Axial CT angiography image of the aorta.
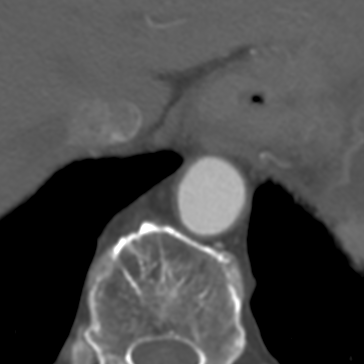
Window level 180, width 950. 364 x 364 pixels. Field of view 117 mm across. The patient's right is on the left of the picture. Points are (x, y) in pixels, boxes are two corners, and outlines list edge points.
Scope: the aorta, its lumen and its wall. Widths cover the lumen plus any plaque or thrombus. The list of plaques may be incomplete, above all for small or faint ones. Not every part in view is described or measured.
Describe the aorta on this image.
Aorta: (176, 158)-(248, 233)
- finding: no aneurysm, dissection or stenosis
- size: 24 x 23 mm
- patent lumen: about 370 HU